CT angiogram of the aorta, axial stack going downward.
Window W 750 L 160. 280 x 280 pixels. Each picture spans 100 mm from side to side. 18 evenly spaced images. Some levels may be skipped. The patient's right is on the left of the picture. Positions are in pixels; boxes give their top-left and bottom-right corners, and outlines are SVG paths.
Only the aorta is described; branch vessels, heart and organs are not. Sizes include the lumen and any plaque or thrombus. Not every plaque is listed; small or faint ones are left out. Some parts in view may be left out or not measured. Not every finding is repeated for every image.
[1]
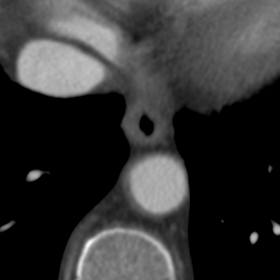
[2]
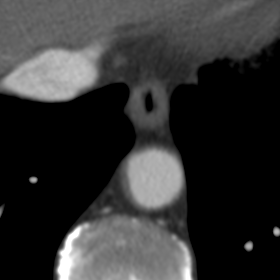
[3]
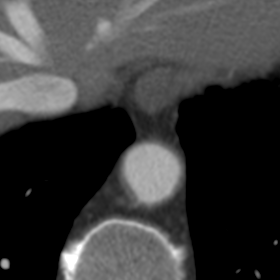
Image 3. Aorta x1=123 y1=145 x2=178 y2=204: no aneurysm, dissection or stenosis, measuring 22 by 20 mm.
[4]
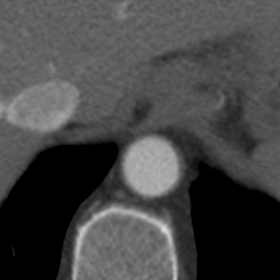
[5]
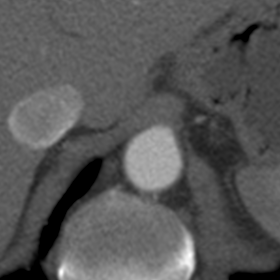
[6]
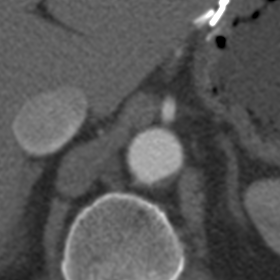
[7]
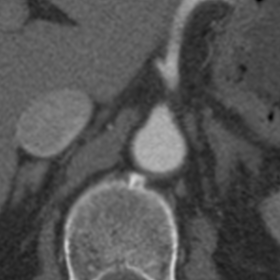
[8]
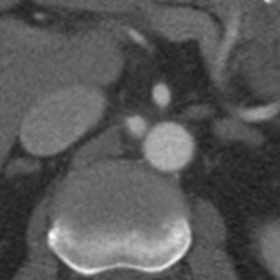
Image 6. Aorta x1=127 y1=130 x2=180 y2=187: no aneurysm, dissection or stenosis, diameter about 20 mm.
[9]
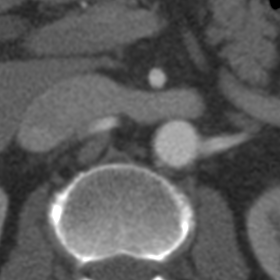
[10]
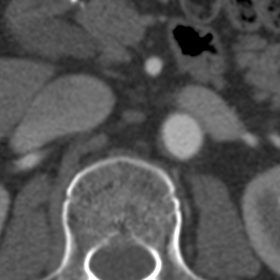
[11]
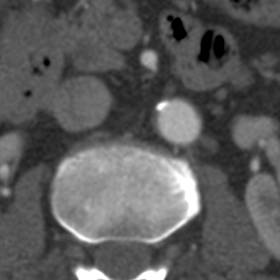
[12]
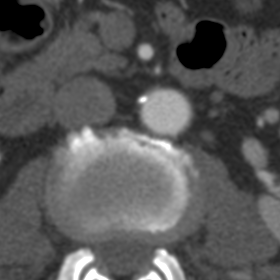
Image 11. Abdominal aorta x1=159 y1=100 x2=201 y2=146: no aneurysm, dissection or stenosis, measuring 18 by 15 mm.
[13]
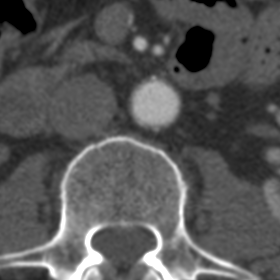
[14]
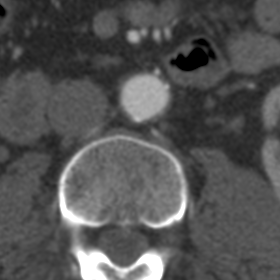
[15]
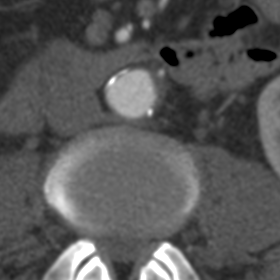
Image 14. Abdominal aorta x1=119 y1=70 x2=169 y2=123: no aneurysm, dissection or stenosis, diameter about 18 mm.
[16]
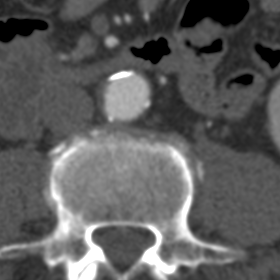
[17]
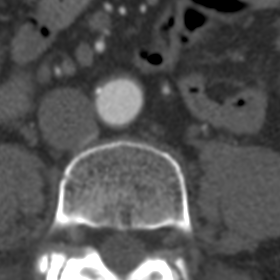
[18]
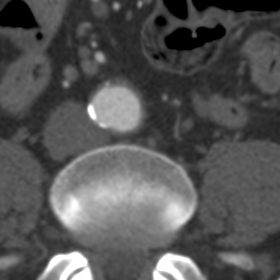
Image 18. Abdominal aorta x1=87 y1=83 x2=139 y2=131: single lumen, without aneurysm or stenosis, measuring 19 by 18 mm. Calcified plaque: (x=90, y=110), along the right wall; (x=102, y=124), on the right posterior side.
Conclusion:
No aneurysm, dissection or stenosis on these images. Atherosclerosis, with calcified plaque and non-calcified plaque or thrombus.